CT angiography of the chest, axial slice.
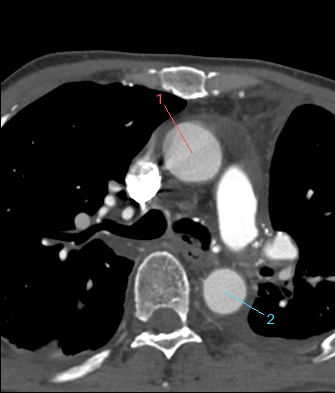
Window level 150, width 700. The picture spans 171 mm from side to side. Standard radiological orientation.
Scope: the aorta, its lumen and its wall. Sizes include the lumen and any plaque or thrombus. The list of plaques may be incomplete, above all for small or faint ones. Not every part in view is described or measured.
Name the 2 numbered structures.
1. Contrast-filled lumen of the ascending aorta.
2. Contrast-filled lumen of the descending aorta.
No aneurysm, dissection or stenosis here.